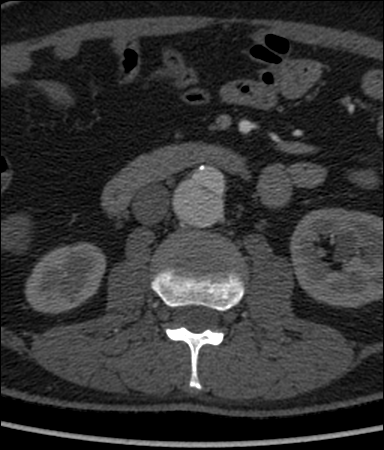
Axial CT angiography image of the abdomen.
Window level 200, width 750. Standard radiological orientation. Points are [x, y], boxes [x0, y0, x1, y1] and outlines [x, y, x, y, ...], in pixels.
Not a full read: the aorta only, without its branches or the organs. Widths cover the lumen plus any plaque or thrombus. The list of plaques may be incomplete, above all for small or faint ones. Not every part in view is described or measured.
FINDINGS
Abdominal aorta [173, 165, 224, 227]: dissection. True lumen: [210, 179], along the left anterior wall. False lumen: outline [183, 182, 191, 183, 221, 199, 218, 215, 212, 224, 198, 227, 187, 222, 180, 223, 182, 220, 174, 210, 173, 199, 176, 189], along the right posterior wall, about 190 HU. Calcified plaque: [202, 167], along the anterior wall.
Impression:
Dissection of the abdominal aorta. Aortic wall calcification.